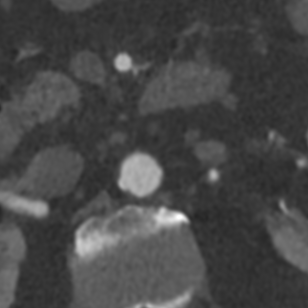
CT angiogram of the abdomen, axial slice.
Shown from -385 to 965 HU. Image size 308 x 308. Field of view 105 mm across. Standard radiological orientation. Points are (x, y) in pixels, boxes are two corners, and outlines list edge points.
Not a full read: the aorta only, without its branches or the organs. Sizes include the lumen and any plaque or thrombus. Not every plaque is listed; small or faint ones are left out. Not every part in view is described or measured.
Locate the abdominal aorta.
(118, 154)-(160, 196).
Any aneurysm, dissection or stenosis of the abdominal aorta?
Single lumen, without aneurysm or stenosis.
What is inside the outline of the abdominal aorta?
Patent lumen: about 510 HU.
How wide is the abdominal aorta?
About 15 mm across.